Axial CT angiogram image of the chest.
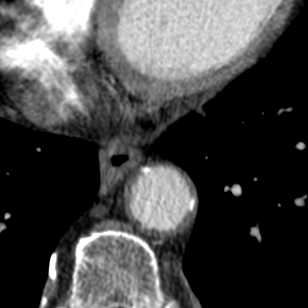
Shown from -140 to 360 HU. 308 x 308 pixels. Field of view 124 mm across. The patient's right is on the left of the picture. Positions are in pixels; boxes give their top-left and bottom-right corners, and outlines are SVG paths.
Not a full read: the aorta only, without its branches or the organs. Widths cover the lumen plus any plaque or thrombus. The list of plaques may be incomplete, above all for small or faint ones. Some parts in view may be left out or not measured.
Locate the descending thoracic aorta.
Outline M144 165L174 170L194 195V217L186 229L177 234H157L132 219L125 207V188Z.
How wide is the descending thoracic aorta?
Diameter about 28 mm.
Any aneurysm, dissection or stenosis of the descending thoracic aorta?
No aneurysm, dissection or stenosis.
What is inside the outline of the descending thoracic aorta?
Patent lumen: (x=165, y=189), about 230 HU. Non-calcified wall material: outline M137 174L138 181L136 186L131 187L133 197L127 209L125 188Z, on the right side; outline M187 212L194 217L181 232L157 234L152 231L154 227L159 230L176 227Z, on the left posterior side. Wall calcification: (x=146, y=169), on the right anterior side; (x=191, y=203), on the left side.